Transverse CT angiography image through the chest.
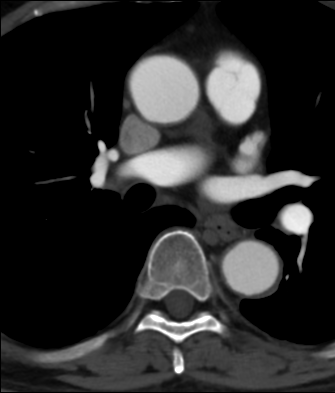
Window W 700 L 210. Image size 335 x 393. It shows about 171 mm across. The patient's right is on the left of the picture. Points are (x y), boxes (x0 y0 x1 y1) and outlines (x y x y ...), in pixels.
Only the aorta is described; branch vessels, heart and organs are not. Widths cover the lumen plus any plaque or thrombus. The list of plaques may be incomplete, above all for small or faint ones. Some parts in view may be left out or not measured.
Findings:
Ascending aorta (130 56 198 122): slightly wide (borderline), with no dissection or stenosis, measuring 36 by 34 mm. Lumen: near 380 HU.
Descending thoracic aorta (223 241 281 296): not aneurysmal, dissected or narrowed, about 29 mm across.
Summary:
Borderline calibre of the ascending aorta.